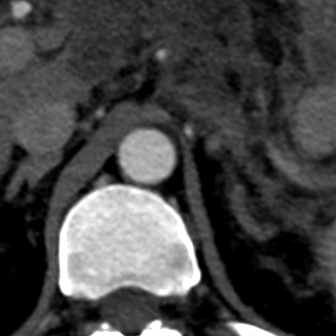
CT angiography of the aorta, axial slice.
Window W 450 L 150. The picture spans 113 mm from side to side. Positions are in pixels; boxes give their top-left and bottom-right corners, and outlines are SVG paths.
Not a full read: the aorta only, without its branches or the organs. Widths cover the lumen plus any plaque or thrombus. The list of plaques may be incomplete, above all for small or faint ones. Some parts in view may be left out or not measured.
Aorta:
Aorta x1=120 y1=130 x2=173 y2=181: unremarkable, measuring 19 by 18 mm. Lumen: about 230 HU.
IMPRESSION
Normal aorta here.